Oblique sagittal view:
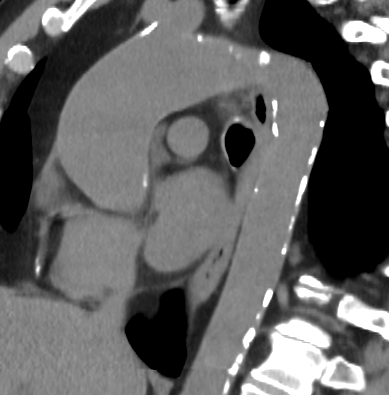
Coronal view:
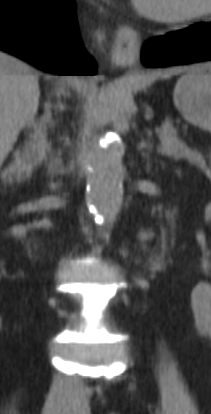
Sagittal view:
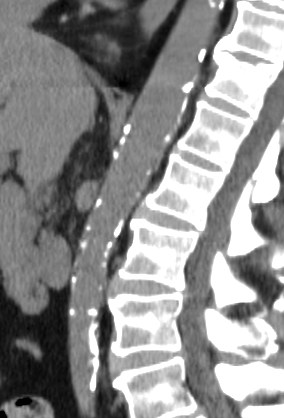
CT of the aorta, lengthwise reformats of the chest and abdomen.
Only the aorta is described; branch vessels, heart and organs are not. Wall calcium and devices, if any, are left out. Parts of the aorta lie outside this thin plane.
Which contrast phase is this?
No intravenous contrast. Attenuation in the aorta is near 40 HU.
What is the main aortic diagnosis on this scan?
No aortic aneurysm.